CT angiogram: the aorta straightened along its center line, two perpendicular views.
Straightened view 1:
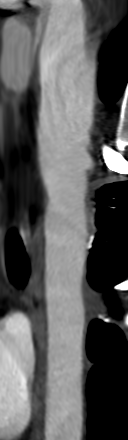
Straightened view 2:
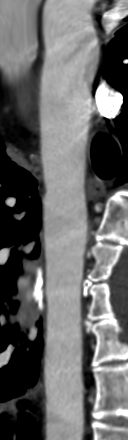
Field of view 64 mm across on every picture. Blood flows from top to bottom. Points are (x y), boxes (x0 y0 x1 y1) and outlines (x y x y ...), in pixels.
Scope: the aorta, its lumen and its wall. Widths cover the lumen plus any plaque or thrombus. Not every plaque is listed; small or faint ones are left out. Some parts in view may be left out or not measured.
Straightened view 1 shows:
Aorta from the ascending part to the descending thoracic part (33 0 94 439): normal, greatest width here about 26 mm.
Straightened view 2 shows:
Aorta from the ascending part to the descending thoracic part (42 0 97 439): normal, greatest width here about 24 mm.
Conclusion:
Normal aorta here.